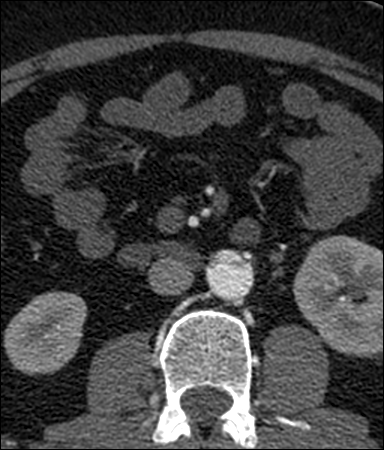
CT angiogram of the abdomen, axial slice.
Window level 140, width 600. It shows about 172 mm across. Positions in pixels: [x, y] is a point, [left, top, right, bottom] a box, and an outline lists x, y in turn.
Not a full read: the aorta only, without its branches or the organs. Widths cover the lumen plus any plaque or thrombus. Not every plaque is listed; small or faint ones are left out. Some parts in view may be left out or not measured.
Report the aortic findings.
Abdominal aorta [207, 251, 252, 299]: dissection, 22 x 20 mm. True lumen: outline [222, 251, 238, 254, 242, 258, 242, 263, 216, 263, 215, 256], along the anterior wall. False lumen: outline [219, 264, 248, 264, 251, 267, 251, 285, 241, 298, 225, 299, 210, 290, 207, 269], near 300 HU.